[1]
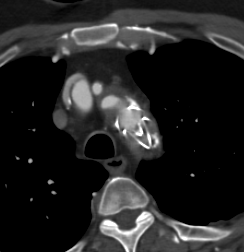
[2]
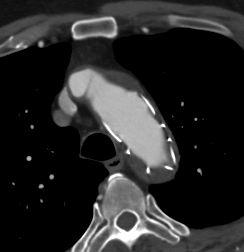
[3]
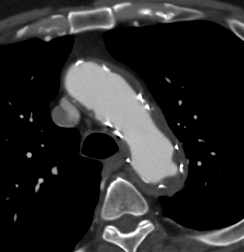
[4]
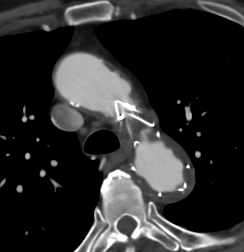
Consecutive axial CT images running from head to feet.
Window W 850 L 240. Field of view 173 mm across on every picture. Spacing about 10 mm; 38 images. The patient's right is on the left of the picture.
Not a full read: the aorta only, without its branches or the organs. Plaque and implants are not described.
Images 1 to 4: aortic arch.
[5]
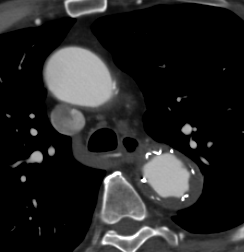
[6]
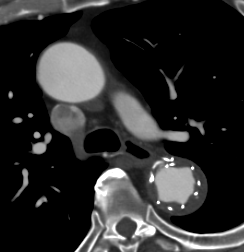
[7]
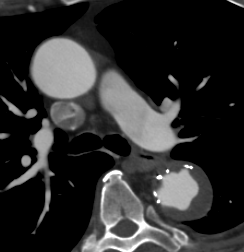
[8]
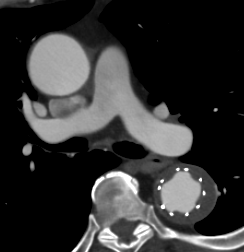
Images 5 to 8: ascending aorta and descending aorta.
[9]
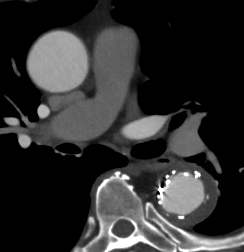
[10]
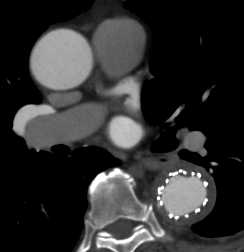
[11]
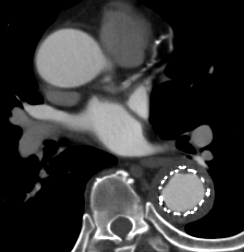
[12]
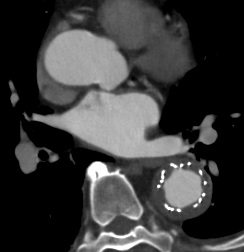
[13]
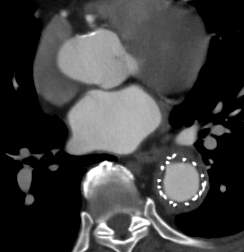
Images 9-13 pass through the ascending aorta and descending aorta.
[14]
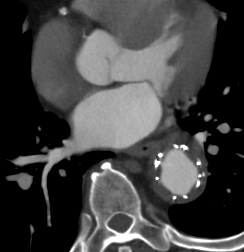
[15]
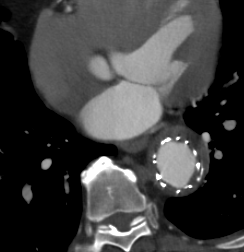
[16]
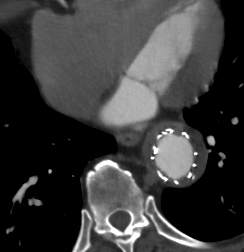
Images 14 to 16: proximal ascending aorta and descending aorta.
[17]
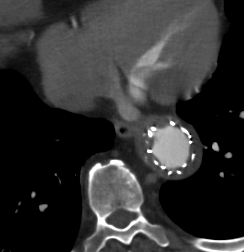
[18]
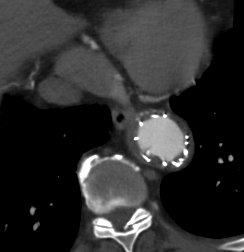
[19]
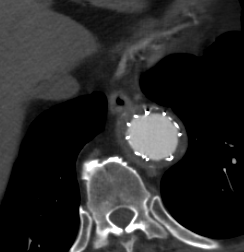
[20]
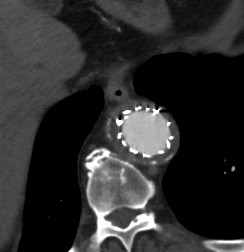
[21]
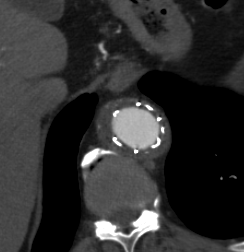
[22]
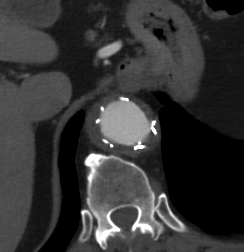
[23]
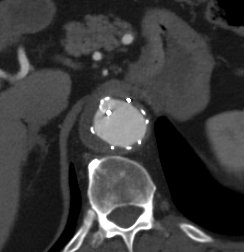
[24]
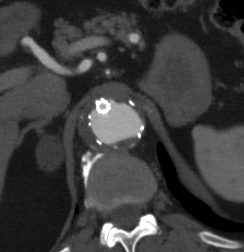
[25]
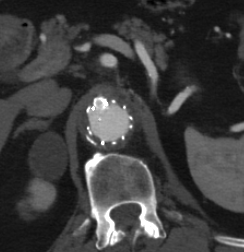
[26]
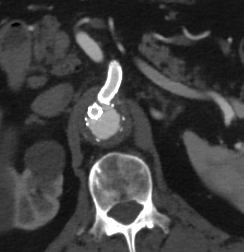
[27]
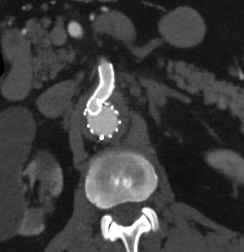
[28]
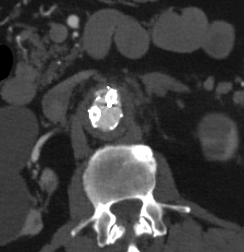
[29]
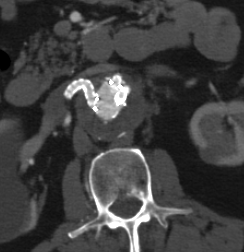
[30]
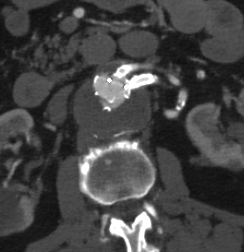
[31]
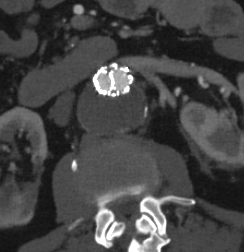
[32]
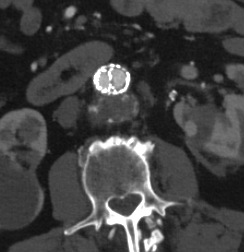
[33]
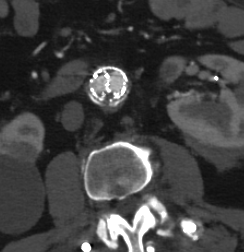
Images 29 to 33: abdominal aorta.
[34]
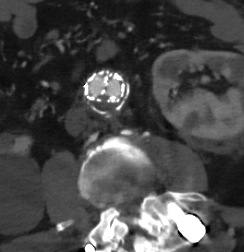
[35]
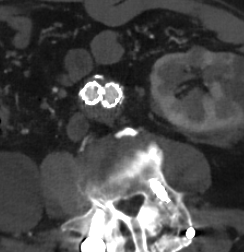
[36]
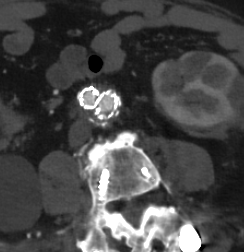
Images 34 to 36: abdominal aorta.
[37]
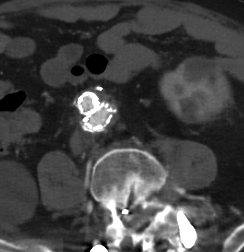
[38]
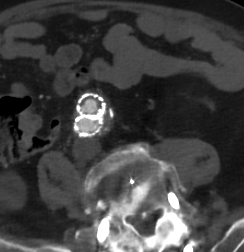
Images 37 to 38: aortic bifurcation.
IMPRESSION
This is an arterial-phase CT angiogram. Diagnosis for the scan as a whole: aortic aneurysm.